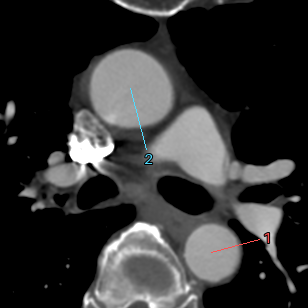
Transverse CT angiogram image through the chest.
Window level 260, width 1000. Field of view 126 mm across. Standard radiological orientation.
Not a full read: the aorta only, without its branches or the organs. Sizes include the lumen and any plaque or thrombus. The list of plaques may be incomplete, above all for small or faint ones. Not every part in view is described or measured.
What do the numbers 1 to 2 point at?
1. Patent lumen of the descending thoracic aorta.
2. Patent lumen of the ascending aorta.
No aneurysm, dissection or stenosis here.